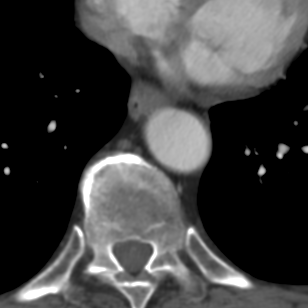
Transverse CT angiography image through the chest.
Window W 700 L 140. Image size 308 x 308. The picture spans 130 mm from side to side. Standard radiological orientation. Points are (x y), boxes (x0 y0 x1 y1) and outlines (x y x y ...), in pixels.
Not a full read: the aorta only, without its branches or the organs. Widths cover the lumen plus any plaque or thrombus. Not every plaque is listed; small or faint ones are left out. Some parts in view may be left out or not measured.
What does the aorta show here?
Descending thoracic aorta outline (164 110 191 115 205 131 207 153 194 168 180 170 167 165 152 150 147 128 152 118): single lumen, without aneurysm or stenosis, short axis about 23 mm (oblique cut). Contrast-filled lumen: about 280 HU.